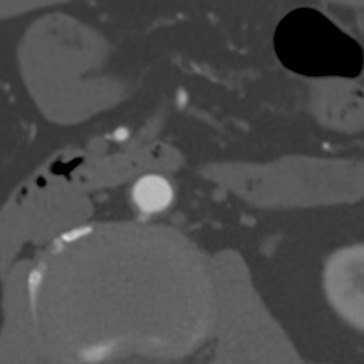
CT angiography of the abdomen, axial slice.
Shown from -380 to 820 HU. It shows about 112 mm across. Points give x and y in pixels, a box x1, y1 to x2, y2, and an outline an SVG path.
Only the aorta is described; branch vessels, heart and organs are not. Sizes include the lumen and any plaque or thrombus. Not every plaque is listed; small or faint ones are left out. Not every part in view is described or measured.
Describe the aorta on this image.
Abdominal aorta outline M143 176H161L170 185V201L160 210L143 212L134 201V185Z: single lumen, without aneurysm or stenosis, measuring 12 by 11 mm. Patent lumen: near 480 HU.